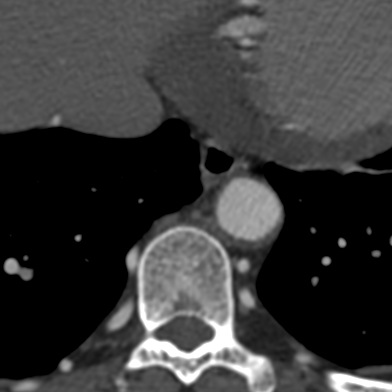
Transverse CT angiography image through the chest.
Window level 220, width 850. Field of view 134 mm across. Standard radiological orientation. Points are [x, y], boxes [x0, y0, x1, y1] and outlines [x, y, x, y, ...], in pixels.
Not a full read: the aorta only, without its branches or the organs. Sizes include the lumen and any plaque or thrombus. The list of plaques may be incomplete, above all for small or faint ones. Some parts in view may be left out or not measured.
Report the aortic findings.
Descending thoracic aorta [218, 178, 279, 239]: unremarkable, measuring 22 by 21 mm. Lumen: near 320 HU.